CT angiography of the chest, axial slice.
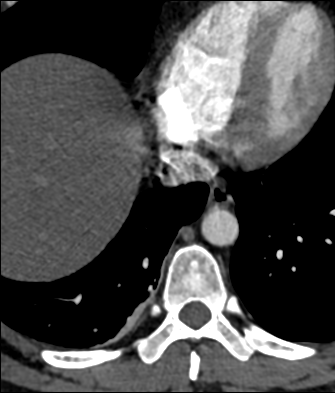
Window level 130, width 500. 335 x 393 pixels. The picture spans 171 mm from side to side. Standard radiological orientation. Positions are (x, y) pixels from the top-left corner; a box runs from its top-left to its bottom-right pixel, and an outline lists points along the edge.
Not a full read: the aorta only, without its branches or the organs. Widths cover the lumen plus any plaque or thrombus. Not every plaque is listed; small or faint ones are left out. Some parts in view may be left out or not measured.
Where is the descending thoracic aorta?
Outline (212, 207) (226, 210) (236, 219) (237, 234) (228, 244) (211, 243) (203, 235) (202, 223).
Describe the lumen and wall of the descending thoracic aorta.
Patent lumen: about 230 HU.
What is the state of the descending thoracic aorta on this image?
Normal.
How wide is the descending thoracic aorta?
Measuring 20 by 18 mm.